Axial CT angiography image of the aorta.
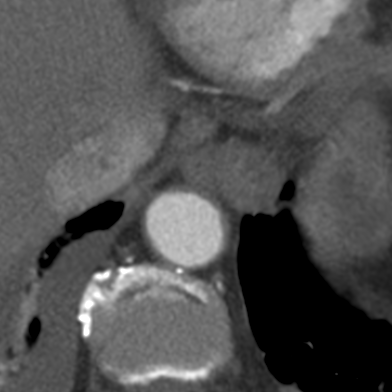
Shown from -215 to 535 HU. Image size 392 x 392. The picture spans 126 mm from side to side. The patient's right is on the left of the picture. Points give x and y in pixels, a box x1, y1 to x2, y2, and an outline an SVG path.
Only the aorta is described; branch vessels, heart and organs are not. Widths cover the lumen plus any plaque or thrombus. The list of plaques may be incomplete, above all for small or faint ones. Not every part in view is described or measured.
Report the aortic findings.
Aorta x1=147 y1=185 x2=227 y2=268: no aneurysm, dissection or stenosis, 28 x 24 mm.